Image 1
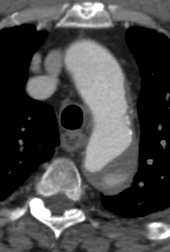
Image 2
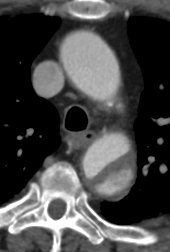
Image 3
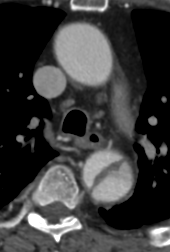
Consecutive axial CT angiography images running from head to feet.
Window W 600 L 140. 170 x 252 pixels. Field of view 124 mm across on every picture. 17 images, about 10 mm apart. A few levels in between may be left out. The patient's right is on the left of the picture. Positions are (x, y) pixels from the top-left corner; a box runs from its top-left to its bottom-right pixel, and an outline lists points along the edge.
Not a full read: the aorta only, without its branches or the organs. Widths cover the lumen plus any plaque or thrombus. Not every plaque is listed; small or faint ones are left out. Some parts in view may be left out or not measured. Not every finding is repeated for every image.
Image 2. Ascending aorta (62, 33)-(125, 113): single lumen, without dissection or stenosis; this cut does not show the true width, seen along its length, about 34 mm in width. Non-calcified wall material: (119, 96). Descending thoracic aorta (79, 129)-(137, 199): dissection, short axis about 42 mm (oblique cut). True lumen: (102, 153), on the right anterior side. False lumen: (115, 183), on the posterior side, about 200 HU. Non-calcified wall material: (126, 161), around most of the circumference.
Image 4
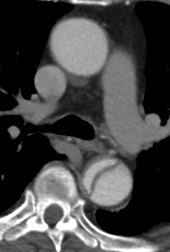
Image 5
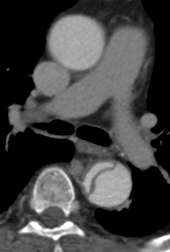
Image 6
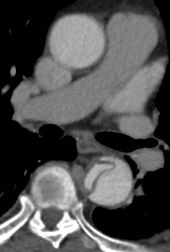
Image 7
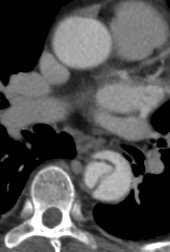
Image 5. Ascending aorta (51, 16)-(101, 68): borderline in width, below aneurysm size; no dissection or stenosis, measuring 39 by 36 mm. Descending thoracic aorta (84, 163)-(129, 204): dissection, with two lumens, diameter about 32 mm. True lumen: (92, 172), on the right anterior side. False lumen: (111, 184), along the left posterior wall, near 250 HU.
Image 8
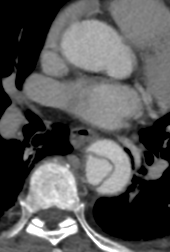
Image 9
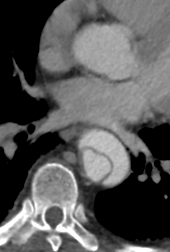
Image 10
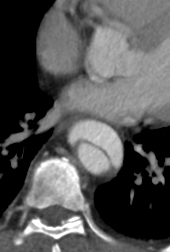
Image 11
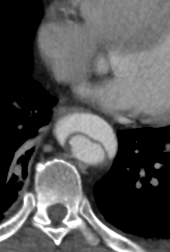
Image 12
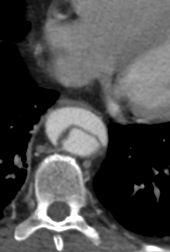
Image 11. Descending thoracic aorta (56, 114)-(115, 166): dissection, about 36 mm wide, cut at a slant. True lumen: (86, 151), on the posterior side. False lumen: (93, 126), along the anterior wall, near 270 HU. Non-calcified wall material: (68, 147), on the right side; (106, 158), on the left posterior side.
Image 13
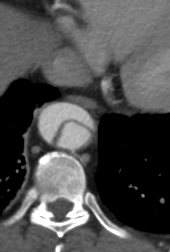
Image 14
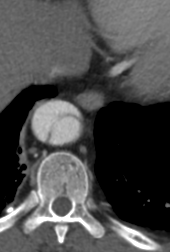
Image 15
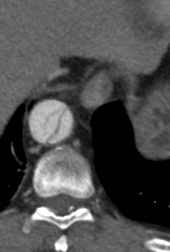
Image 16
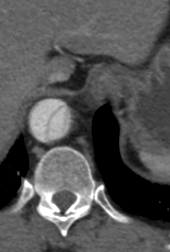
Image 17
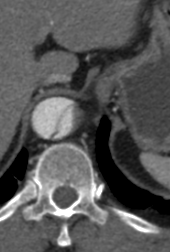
Image 14. Descending thoracic aorta (33, 101)-(79, 143): dissected, with a true and a false lumen, diameter about 33 mm. True lumen: (65, 129), on the left posterior side. False lumen: (45, 118), along the right anterior wall, about 270 HU.
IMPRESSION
Dissection of the aortic arch and descending thoracic aorta, seen from images 1 to 17, widest on image 2 (short axis about 42 mm). Borderline calibre of the ascending aorta, seen from images 3 to 7. Stanford type B dissection, since the ascending aorta is not involved. Non-calcified plaque or thrombus.